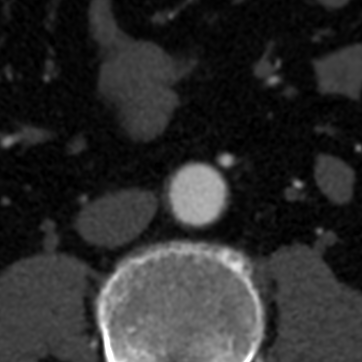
CT angiogram of the abdomen, axial slice.
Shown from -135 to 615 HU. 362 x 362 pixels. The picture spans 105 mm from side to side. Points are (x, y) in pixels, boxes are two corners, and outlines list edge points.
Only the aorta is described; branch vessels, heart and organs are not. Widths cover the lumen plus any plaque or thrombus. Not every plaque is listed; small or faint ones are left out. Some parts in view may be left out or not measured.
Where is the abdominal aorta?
(164, 166)-(223, 224).
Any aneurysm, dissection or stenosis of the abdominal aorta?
Single lumen, without aneurysm or stenosis.
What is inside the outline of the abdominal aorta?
Patent lumen: near 360 HU.
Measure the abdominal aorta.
Measuring 18 by 17 mm.